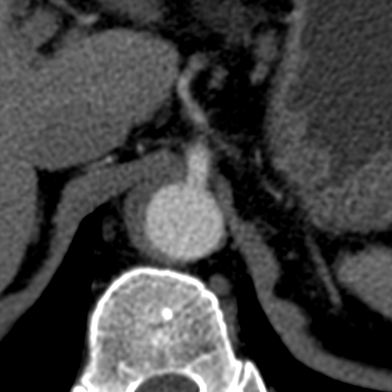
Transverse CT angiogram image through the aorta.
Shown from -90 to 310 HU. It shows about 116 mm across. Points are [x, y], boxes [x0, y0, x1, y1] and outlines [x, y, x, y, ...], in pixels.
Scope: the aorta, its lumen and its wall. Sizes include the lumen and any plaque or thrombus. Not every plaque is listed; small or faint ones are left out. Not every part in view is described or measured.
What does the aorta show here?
[{"segment": "aorta", "location": "[127, 176, 221, 257]", "finding": "dissection", "size": "measuring 29 by 24 mm", "true lumen": "outline [187, 176, 195, 176, 205, 184, 203, 189, 221, 214, 221, 236, 200, 257, 171, 257, 149, 238, 147, 207, 153, 194, 164, 185, 184, 183]", "non-calcified plaque or thrombus": "outline [155, 181, 163, 185, 146, 206, 144, 227, 148, 238, 161, 251, 159, 255, 141, 248, 127, 227, 127, 209, 133, 196], along the right wall, near 30 HU"}]